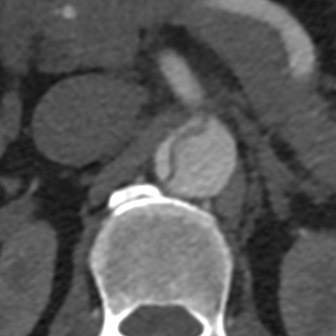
Axial CT angiogram image of the aorta.
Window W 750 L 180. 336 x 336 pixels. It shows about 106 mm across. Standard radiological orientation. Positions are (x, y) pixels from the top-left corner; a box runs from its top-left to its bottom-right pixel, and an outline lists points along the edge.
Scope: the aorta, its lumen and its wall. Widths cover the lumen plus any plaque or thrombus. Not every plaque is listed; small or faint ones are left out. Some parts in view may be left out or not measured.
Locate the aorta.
(156, 119)-(236, 195).
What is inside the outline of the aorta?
True lumen: outline (173, 132) (178, 133) (176, 147) (168, 151) (170, 166) (165, 169) (165, 177) (160, 178) (156, 174) (156, 151), along the right wall, about 270 HU. False lumen: (205, 163), about 250 HU.
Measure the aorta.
About 25 mm across.
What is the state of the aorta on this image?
Dissection, with two lumens.